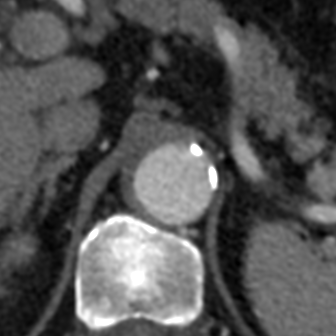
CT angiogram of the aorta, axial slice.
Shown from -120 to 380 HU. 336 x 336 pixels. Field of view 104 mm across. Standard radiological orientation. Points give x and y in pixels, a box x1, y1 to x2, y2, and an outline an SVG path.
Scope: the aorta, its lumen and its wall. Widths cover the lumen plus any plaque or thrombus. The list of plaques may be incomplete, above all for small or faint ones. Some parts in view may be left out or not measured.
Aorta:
Aorta outline M155 134H177L194 140L210 162V200L195 217L181 224L144 217L127 200L122 188V167L127 156L145 138Z: dissection, diameter about 28 mm. True lumen: (x=172, y=186), about 210 HU. Non-calcified plaque or thrombus: outline M155 134H177L186 139L149 150L136 167L132 189L145 210L142 215L125 196L122 167L127 156L145 138Z, on the right anterior side. Wall calcification: (x=196, y=150), along the left anterior wall.
Impression:
Dissection of the aorta. Calcified plaque.